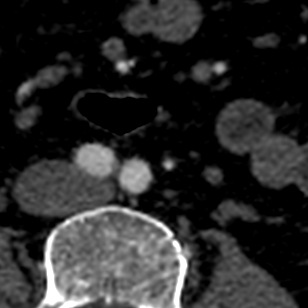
Axial CT angiography image of the lower abdomen.
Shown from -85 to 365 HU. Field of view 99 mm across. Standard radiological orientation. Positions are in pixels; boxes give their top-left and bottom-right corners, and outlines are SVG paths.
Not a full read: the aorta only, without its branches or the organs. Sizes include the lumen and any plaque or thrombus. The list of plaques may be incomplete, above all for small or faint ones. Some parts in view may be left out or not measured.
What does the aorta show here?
Right iliac artery (x=106, y=160): no dissection or stenosis seen.
Left iliac artery x1=120 y1=162 x2=149 y2=190: not aneurysmal, dissected or narrowed, short axis about 9 mm (oblique cut).